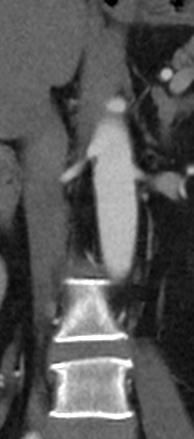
CT angiography of the abdomen, coronal view.
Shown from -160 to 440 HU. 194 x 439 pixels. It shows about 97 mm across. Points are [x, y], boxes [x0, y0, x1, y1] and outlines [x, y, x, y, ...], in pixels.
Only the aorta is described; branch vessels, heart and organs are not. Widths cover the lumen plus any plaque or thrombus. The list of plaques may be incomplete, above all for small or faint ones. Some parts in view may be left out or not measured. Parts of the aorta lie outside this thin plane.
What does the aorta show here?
Aorta from the diaphragm to the abdominal part outline [103, 119, 119, 121, 119, 125, 126, 134, 130, 160, 137, 170, 137, 175, 133, 180, 134, 243, 130, 265, 124, 275, 112, 275, 104, 260, 95, 186, 97, 157, 88, 153, 89, 145, 98, 125, 103, 123]: single lumen, without aneurysm or stenosis, greatest width here about 20 mm.